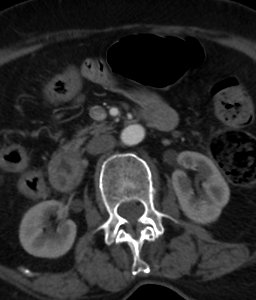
Transverse CT angiogram image through the abdomen.
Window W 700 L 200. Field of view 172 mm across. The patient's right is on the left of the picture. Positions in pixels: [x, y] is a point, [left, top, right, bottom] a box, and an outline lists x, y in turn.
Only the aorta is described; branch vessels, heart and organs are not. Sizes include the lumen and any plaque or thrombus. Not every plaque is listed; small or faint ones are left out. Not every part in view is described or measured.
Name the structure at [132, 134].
Lumen of the abdominal aorta.
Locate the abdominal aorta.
Outline [130, 125, 140, 126, 143, 129, 143, 137, 136, 143, 127, 144, 122, 139, 122, 133].
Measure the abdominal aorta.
Short axis about 13 mm (oblique cut).
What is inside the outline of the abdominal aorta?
Lumen: about 300 HU.
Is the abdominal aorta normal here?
Not aneurysmal, dissected or narrowed.